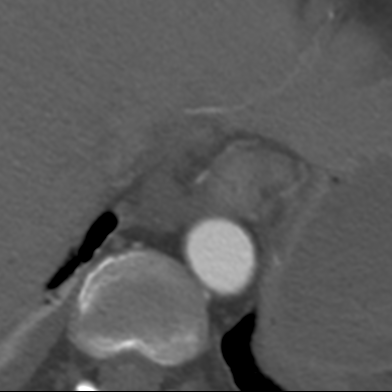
CT angiogram of the aorta, axial slice.
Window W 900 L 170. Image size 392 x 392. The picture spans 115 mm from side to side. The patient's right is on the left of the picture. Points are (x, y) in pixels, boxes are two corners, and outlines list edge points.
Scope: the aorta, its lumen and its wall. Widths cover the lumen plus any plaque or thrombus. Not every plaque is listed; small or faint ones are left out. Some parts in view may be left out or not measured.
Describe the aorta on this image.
[{"segment": "aorta", "location": "(188, 221)-(251, 290)", "finding": "no aneurysm, dissection or stenosis", "size": "measuring 21 by 18 mm"}]